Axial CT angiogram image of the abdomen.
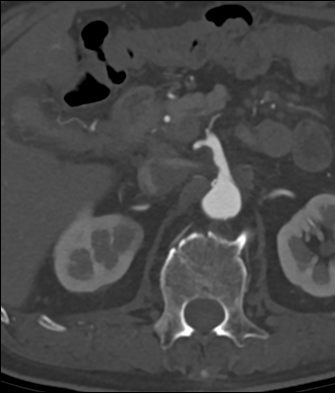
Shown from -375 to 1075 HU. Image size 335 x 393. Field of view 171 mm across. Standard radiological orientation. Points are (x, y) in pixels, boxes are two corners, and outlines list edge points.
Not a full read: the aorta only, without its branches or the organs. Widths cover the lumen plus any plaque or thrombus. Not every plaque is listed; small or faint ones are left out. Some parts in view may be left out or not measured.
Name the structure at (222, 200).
Contrast-filled lumen of the abdominal aorta.
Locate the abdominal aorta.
Outline (217, 173) (228, 173) (240, 194) (240, 209) (228, 219) (211, 218) (202, 207) (202, 199) (211, 189) (212, 178).
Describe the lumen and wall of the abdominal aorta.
Contrast-filled lumen: about 650 HU.
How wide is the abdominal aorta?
About 19 mm wide, cut at a slant.
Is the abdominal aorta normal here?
Single lumen, without aneurysm or stenosis.